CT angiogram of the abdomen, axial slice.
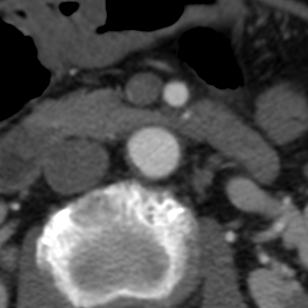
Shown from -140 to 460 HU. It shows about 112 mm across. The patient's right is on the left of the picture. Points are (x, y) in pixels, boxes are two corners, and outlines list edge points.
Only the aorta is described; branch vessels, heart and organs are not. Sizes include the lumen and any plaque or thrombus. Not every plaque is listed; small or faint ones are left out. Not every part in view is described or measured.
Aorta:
Abdominal aorta (130, 128)-(177, 175): no aneurysm, dissection or stenosis, diameter about 18 mm. Lumen: near 270 HU.
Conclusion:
No aneurysm, dissection or stenosis here.